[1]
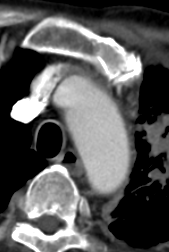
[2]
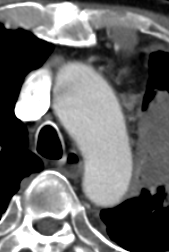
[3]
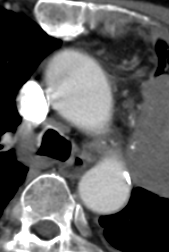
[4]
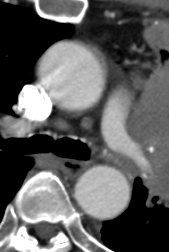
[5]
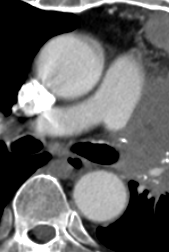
Axial CT angiogram series of the aorta from top to bottom.
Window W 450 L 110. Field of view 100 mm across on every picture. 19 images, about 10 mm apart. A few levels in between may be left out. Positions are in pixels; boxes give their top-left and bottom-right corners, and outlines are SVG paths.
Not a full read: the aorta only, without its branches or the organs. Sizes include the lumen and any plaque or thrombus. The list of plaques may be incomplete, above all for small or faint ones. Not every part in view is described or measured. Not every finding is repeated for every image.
Image 3. Ascending aorta outline M64 51H74L90 58L105 76L110 92V114L107 125L100 132L88 131L79 127L67 119L49 101L46 94L48 86L47 70L53 58Z: borderline in width, below aneurysm size; no dissection or stenosis, about 35 mm wide, cut at a slant. Descending thoracic aorta outline M106 157H116L122 163L123 168L130 174L131 185L126 199L118 208L109 211H99L92 209L84 202L80 194V183L85 174Z: wider than usual, measuring 33 by 28 mm. Wall calcification: (x=127, y=177), along the left wall.
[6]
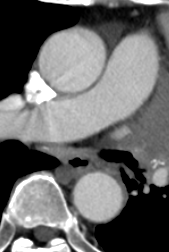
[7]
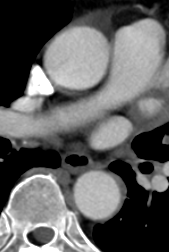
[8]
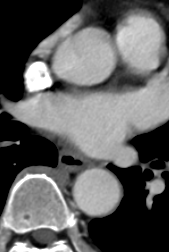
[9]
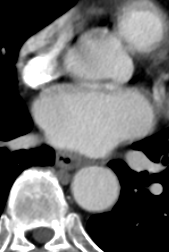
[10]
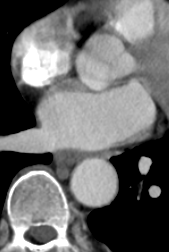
Image 10. Descending thoracic aorta outline M86 159H101L113 169L115 188L112 196L106 202L100 204L84 203L72 189V178L75 170Z: single lumen, without aneurysm or stenosis, about 27 mm across.
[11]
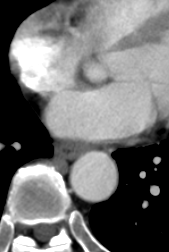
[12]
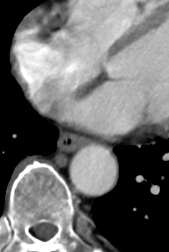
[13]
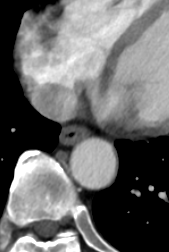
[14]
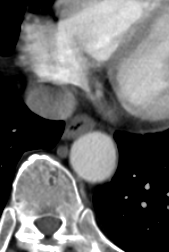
Image 14. Descending thoracic aorta outline M93 132L104 134L112 142L114 165L110 173L103 179L90 181L82 177L73 167L71 151L74 143L81 136Z: no aneurysm, dissection or stenosis, measuring 29 by 26 mm.
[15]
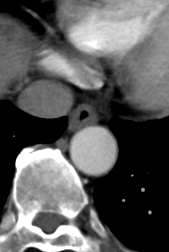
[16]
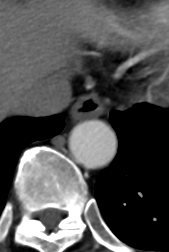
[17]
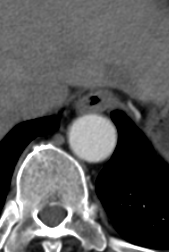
Image 17. Descending thoracic aorta outline M85 115H96L105 118L112 125L114 145L106 157L98 160H87L81 158L73 150L69 142L71 127L77 119Z: no aneurysm, dissection or stenosis, 28 x 27 mm.
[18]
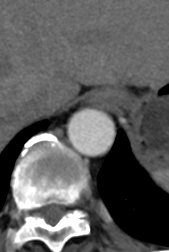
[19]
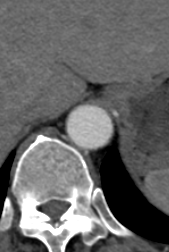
Image 18. Aorta outline M86 109L96 110L104 114L114 126L110 145L103 152L95 155H89L80 151L69 138V123L76 114Z: single lumen, without aneurysm or stenosis, diameter about 27 mm.
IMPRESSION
Mild dilatation of the descending thoracic aorta, seen from images 3 to 7. Borderline calibre of the ascending aorta, seen from images 3 to 7. No dissection or stenosis on these images. Atherosclerosis, with calcified plaque and non-calcified plaque or thrombus.